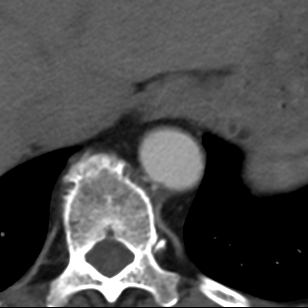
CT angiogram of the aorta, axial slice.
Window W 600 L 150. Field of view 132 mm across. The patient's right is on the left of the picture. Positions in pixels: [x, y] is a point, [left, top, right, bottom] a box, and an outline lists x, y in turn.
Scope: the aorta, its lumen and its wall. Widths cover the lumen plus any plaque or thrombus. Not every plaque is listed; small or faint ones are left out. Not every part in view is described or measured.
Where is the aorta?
Outline [160, 131, 182, 134, 196, 147, 199, 170, 188, 185, 168, 185, 163, 180, 154, 179, 146, 169, 143, 160, 144, 144].
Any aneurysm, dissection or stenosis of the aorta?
No aneurysm, dissection or stenosis.
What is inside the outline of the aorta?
Lumen: about 230 HU.
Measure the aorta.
Measuring 26 by 22 mm.